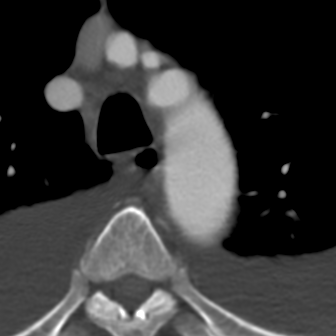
Axial CT angiogram image of the upper chest.
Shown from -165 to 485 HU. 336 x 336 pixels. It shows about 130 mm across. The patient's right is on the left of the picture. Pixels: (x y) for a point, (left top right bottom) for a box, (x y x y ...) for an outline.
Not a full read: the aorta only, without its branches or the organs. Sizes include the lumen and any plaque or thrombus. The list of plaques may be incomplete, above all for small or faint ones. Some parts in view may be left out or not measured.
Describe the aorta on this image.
Aortic arch: (156 75 233 236)
- finding: not aneurysmal, dissected or narrowed
- size: cut lengthwise, about 27 mm wide
- patent lumen: about 280 HU